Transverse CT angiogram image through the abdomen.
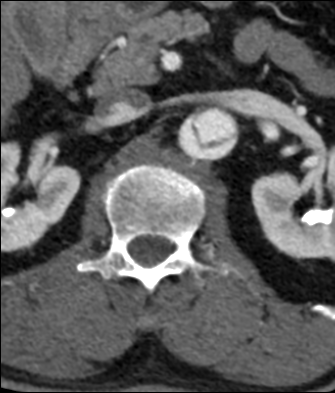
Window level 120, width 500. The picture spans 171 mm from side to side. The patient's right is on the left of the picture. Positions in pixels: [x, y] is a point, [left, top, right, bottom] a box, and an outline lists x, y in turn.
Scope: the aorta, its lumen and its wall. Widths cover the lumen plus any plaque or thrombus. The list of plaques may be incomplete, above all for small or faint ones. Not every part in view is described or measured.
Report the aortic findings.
[{"segment": "abdominal aorta", "location": "outline [211, 110, 218, 110, 231, 119, 233, 143, 223, 155, 216, 158, 198, 158, 190, 155, 182, 147, 181, 128, 190, 118, 197, 118]", "finding": "dissected, with a true and a false lumen", "size": "short axis about 24 mm (oblique cut)", "true lumen": "[208, 128], along the left anterior wall, about 280 HU", "false lumen": "outline [190, 118, 192, 120, 190, 128, 200, 149, 214, 148, 231, 139, 233, 140, 232, 146, 223, 155, 216, 158, 198, 158, 190, 155, 181, 143, 181, 128], on the right posterior side, near 280 HU"}]